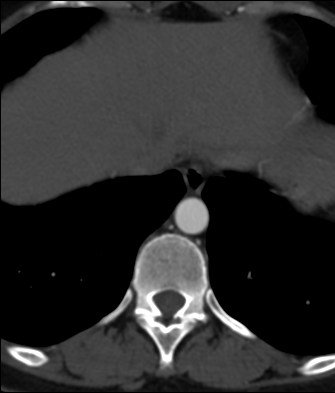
CT angiography of the chest, axial slice.
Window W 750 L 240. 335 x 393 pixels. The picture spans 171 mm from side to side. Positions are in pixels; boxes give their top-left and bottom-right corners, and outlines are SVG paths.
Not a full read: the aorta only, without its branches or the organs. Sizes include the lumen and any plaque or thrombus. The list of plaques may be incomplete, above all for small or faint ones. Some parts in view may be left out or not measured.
FINDINGS
Descending thoracic aorta x1=176 y1=199 x2=207 y2=232: single lumen, without aneurysm or stenosis, about 17 mm across.
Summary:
No aneurysm, dissection or stenosis here.